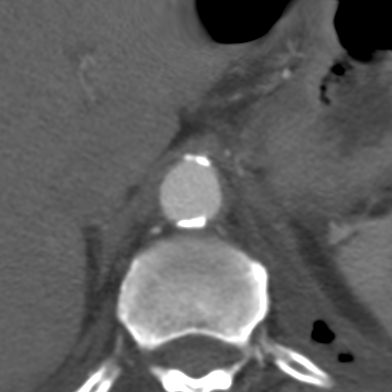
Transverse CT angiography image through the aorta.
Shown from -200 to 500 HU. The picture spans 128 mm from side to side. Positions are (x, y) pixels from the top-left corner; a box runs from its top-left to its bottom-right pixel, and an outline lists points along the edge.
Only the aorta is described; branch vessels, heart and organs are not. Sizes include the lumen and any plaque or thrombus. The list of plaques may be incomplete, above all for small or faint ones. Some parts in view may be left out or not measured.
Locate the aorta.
(155, 153)-(234, 234).
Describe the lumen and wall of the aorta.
Patent lumen: (188, 189), taking 50% of the vessel's area. Wall thickening: outline (213, 161) (230, 176) (234, 202) (227, 217) (216, 228) (204, 232) (203, 228) (220, 205) (218, 182) (210, 168), on the left side, near 50 HU. Calcified plaque: (185, 223), on the posterior side; (202, 161), along the anterior wall.
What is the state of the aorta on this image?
Non-enhancing thickening of the wall.
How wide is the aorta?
About 26 mm across.